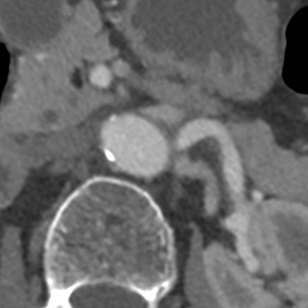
Axial CT angiography image of the abdomen.
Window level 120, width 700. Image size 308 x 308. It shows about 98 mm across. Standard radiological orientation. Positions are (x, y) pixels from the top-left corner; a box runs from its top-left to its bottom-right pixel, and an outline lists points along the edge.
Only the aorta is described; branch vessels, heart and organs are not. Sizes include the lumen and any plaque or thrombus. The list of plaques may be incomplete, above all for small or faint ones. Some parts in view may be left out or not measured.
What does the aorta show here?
[{"segment": "abdominal aorta", "location": "outline (113, 118) (144, 120) (164, 140) (164, 163) (153, 172) (131, 172) (111, 164) (104, 157) (104, 129)", "finding": "not aneurysmal, dissected or narrowed", "size": "short axis about 17 mm (oblique cut)", "lumen": "about 260 HU", "calcified plaque": "(109, 155), along the right posterior wall"}]